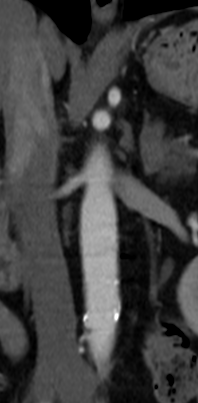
Coronal CT angiography reformat of the abdominal aorta.
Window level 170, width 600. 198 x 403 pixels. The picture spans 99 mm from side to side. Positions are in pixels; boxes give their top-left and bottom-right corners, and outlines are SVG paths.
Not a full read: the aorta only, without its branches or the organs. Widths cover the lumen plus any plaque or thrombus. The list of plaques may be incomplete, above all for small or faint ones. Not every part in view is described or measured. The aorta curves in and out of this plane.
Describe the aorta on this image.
Abdominal aorta: outline M94 163H102L105 168L103 187L107 188L112 203L117 249L114 265L118 319L113 324L106 357H96L91 340L92 328L84 320L89 305L82 209L90 189L86 170Z
- finding: single lumen, without aneurysm or stenosis
- size: up to about 16 mm wide on this picture
- wall calcification: (x=85, y=317); (x=116, y=316)